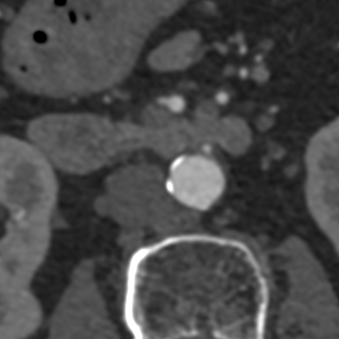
CT angiogram of the abdomen, axial slice.
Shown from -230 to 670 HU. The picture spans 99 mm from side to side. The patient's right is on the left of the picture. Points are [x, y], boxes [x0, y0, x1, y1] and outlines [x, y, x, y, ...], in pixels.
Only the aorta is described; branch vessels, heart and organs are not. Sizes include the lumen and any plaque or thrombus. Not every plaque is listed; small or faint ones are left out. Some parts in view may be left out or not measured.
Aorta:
Abdominal aorta [165, 157, 223, 211]: single lumen, without aneurysm or stenosis, about 17 mm across. Lumen: outline [188, 157, 207, 157, 219, 167, 223, 188, 215, 200, 188, 206, 176, 197, 172, 173]. Calcified plaque: [169, 186], on the right side; [177, 162], along the right anterior wall.
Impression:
No aneurysm, dissection or stenosis here. Atherosclerosis, with calcified plaque.